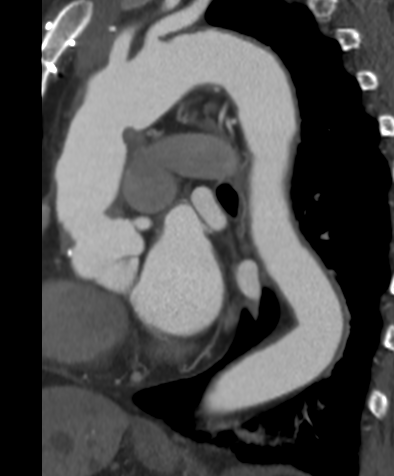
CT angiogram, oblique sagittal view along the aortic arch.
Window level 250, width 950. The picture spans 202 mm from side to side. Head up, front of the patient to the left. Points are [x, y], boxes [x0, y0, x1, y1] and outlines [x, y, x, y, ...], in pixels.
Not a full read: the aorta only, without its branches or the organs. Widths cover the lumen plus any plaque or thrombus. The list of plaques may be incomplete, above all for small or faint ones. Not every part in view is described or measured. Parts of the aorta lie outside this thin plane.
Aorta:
Aorta from the ascending part to the descending thoracic part [55, 29, 344, 410]: mildly dilated in the descending part. Non-calcified plaque or thrombus: [114, 211]; [138, 138]; [292, 152].
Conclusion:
Mild dilatation of the descending aorta. Atherosclerosis, with non-calcified plaque or thrombus.